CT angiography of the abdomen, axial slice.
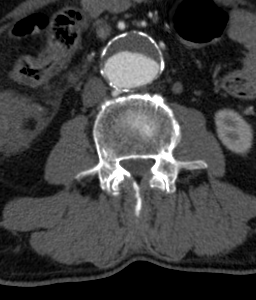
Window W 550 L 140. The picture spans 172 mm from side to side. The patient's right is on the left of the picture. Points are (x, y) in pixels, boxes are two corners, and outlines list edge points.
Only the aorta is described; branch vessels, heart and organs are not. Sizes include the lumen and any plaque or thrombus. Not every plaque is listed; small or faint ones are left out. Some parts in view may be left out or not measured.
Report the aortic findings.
Abdominal aorta: outline (127, 32) (143, 33) (154, 40) (162, 50) (164, 65) (161, 74) (148, 87) (134, 87) (129, 91) (120, 91) (110, 84) (103, 73) (101, 56) (107, 45) (113, 39)
- finding: aneurysmal
- size: 43 x 39 mm
- patent lumen: (128, 70), on the posterior side
- non-calcified plaque or thrombus: (139, 46), on the anterior side
- wall calcification: (126, 90), along the right posterior wall; (162, 65), on the left side